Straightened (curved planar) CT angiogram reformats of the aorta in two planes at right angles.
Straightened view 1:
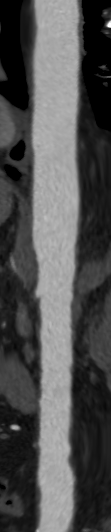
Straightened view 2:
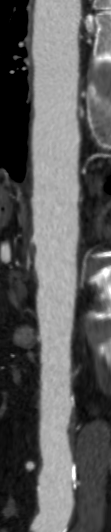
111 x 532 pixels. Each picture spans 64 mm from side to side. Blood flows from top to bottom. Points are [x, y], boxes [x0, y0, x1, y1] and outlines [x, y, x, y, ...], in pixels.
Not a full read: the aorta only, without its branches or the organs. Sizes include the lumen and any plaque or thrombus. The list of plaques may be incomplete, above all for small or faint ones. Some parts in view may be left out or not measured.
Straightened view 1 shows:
Aorta from the descending thoracic part to the abdominal part [31, 0, 82, 531]: single lumen, without aneurysm or stenosis, greatest width here about 26 mm. Non-calcified wall material: [38, 494].
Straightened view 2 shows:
Aorta from the descending thoracic part to the abdominal part [28, 0, 81, 531]: not aneurysmal, dissected or narrowed, up to about 29 mm wide on this picture. Non-calcified wall material: [31, 71]; [71, 440]. Calcified plaque: [73, 475]; [74, 485].
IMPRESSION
No aneurysm, dissection or stenosis here. Atherosclerosis, with calcified plaque and non-calcified plaque or thrombus.